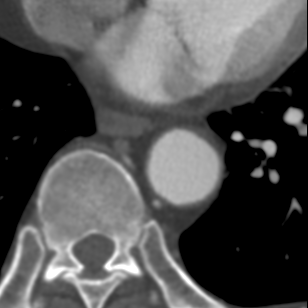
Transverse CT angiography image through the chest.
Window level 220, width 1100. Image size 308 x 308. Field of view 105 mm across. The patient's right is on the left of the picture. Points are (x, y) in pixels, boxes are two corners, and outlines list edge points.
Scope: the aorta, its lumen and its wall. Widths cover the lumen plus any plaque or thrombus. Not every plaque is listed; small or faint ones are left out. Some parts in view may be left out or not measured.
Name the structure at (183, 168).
Lumen of the descending aorta.
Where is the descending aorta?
(149, 126)-(222, 203).
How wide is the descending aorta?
Diameter about 26 mm.
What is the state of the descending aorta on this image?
No aneurysm, dissection or stenosis.
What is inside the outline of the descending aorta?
Lumen: near 430 HU. Non-calcified plaque or thrombus: outline (191, 126) (210, 133) (220, 151) (216, 152) (192, 132), on the left anterior side, near 10 HU.